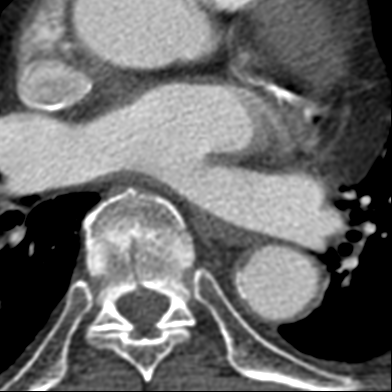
Transverse CT angiography image through the chest.
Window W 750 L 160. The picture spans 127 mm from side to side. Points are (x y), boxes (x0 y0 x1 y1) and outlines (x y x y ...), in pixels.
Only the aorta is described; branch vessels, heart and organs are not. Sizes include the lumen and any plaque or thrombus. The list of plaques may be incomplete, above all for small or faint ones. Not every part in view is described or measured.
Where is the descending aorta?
(230 243 327 323).
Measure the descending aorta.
Short axis about 25 mm (oblique cut).
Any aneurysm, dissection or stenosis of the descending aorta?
Single lumen, without aneurysm or stenosis.
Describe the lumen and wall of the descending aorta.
Patent lumen: (279 282). Non-calcified plaque or thrombus: (238 267), on the right anterior side; (319 295), along the left wall.